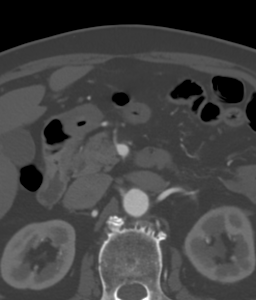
Transverse CT angiogram image through the abdomen.
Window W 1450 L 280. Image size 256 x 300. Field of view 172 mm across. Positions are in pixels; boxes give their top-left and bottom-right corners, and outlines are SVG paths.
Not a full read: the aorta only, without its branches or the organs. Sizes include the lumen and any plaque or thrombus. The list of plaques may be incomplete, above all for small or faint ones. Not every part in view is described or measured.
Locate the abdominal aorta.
Outline M132 188H139L148 197V208L139 217L128 214L123 207V193Z.
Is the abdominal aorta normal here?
No aneurysm, dissection or stenosis.
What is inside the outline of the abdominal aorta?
Patent lumen: about 520 HU.
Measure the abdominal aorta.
20 x 17 mm.